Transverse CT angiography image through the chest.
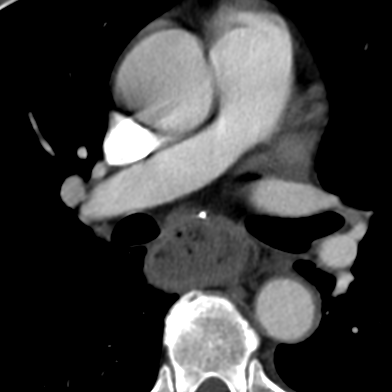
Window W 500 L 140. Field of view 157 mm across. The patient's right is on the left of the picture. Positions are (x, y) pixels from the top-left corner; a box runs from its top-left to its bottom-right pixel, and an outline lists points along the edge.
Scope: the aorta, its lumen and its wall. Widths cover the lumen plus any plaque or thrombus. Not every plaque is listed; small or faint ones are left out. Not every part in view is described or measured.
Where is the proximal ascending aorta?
(117, 29)-(212, 132).
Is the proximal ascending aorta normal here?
Slightly wide (borderline), with no dissection or stenosis.
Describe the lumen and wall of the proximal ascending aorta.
Lumen: near 210 HU.
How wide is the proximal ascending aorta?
About 39 mm across.
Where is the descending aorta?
(256, 279)-(312, 340).
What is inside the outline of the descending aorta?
Lumen: near 220 HU.
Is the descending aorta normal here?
Single lumen, without aneurysm or stenosis.
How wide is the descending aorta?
About 24 mm across.